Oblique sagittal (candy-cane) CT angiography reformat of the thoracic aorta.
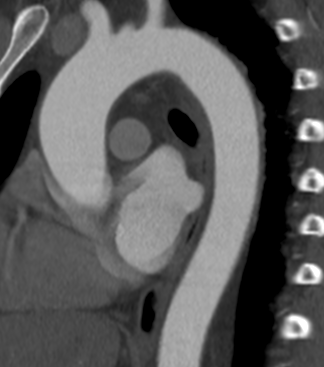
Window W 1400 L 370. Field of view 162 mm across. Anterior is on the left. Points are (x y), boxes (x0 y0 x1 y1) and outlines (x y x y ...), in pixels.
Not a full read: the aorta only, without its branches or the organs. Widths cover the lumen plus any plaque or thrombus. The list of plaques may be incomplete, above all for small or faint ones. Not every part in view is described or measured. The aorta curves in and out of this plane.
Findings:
Aorta from the ascending part to the descending thoracic part (39 6 260 366): no aneurysm, dissection or stenosis, up to about 33 mm wide on this picture.
Impression:
No aneurysm, dissection or stenosis here.